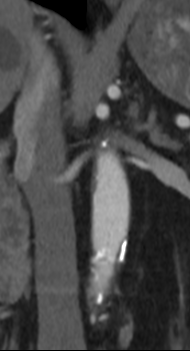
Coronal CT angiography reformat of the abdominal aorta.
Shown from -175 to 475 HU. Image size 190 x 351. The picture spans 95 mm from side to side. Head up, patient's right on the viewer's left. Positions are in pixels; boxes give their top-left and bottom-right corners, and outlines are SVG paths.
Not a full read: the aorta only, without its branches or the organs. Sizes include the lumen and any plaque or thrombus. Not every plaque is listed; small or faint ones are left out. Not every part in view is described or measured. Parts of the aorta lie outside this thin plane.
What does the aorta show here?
[{"segment": "abdominal aorta", "location": "x1=89 y1=151 x2=129 y2=303", "finding": "not aneurysmal, dissected or narrowed", "size": "greatest width here about 18 mm", "non-calcified plaque or thrombus": "(x=93, y=185); (x=94, y=172)", "calcified plaque": "(x=99, y=299); (x=123, y=247)"}]